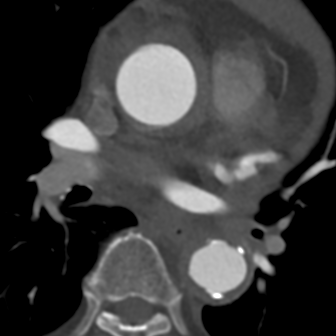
Axial CT angiogram image of the chest.
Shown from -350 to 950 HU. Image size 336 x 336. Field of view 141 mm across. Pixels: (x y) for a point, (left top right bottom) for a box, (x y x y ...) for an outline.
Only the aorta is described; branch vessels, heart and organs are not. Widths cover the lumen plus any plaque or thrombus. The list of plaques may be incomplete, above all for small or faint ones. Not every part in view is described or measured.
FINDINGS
Proximal ascending aorta (117 45 196 125): not aneurysmal, dissected or narrowed, measuring 34 by 33 mm.
Descending aorta (179 230 250 303): wider than usual, 31 x 30 mm. Contrast-filled lumen: outline (218 245 234 248 245 262 242 281 222 293 205 289 189 271 190 261 196 251 204 246 210 248). Non-calcified wall material: (198 242), around most of the circumference, about 70 HU. Calcified plaque: (217 295), along the posterior wall; (240 250), along the left anterior wall.
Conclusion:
Mild dilatation of the descending aorta. Calcified plaque and non-calcified plaque or thrombus.